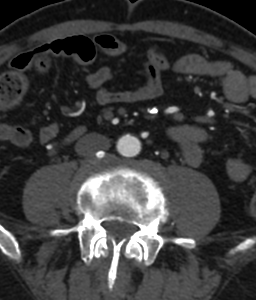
CT angiography of the abdomen, axial slice.
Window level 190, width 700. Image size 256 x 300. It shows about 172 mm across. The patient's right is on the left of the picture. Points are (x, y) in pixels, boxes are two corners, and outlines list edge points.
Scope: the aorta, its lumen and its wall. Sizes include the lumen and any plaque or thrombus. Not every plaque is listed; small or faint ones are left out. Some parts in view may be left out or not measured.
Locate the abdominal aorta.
(118, 133)-(139, 155).
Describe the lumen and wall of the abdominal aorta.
Patent lumen: about 330 HU.
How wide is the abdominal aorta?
Diameter about 15 mm.
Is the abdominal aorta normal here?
No aneurysm, dissection or stenosis.